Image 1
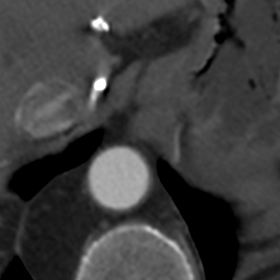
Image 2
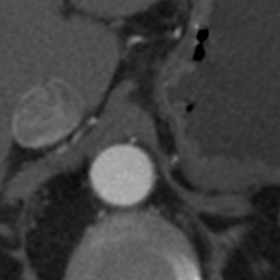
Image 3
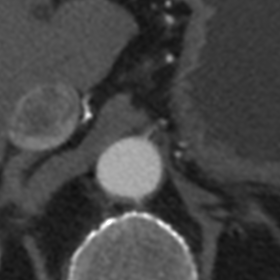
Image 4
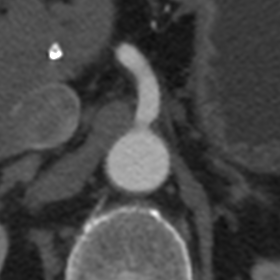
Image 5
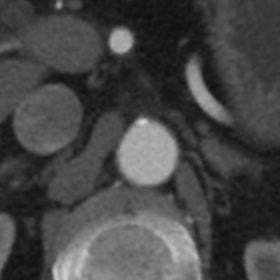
CT angiography of the aorta, axial stack going downward.
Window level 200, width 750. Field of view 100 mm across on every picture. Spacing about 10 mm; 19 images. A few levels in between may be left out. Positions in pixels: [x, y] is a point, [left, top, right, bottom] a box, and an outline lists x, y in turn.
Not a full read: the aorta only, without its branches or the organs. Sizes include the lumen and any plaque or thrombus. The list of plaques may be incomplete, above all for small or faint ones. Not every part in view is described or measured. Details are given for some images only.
Image 4. Aorta [108, 129, 167, 190]: no aneurysm, dissection or stenosis, diameter about 21 mm.
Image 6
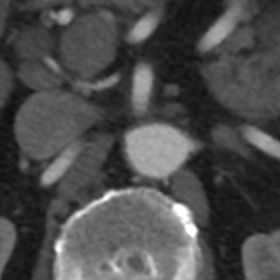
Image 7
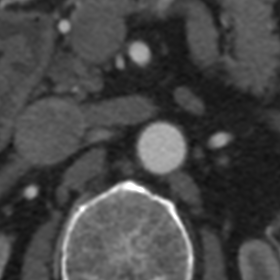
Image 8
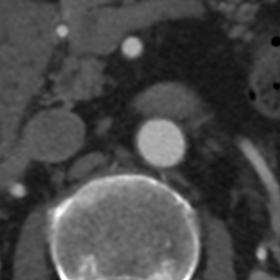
Image 6. Abdominal aorta [127, 125, 190, 177]: no aneurysm, dissection or stenosis, measuring 23 by 18 mm.
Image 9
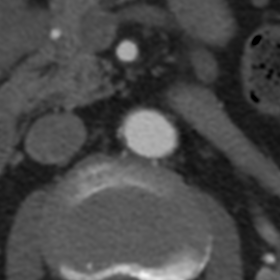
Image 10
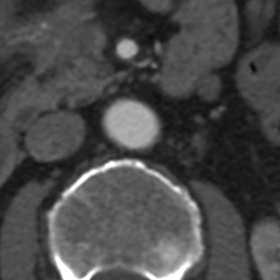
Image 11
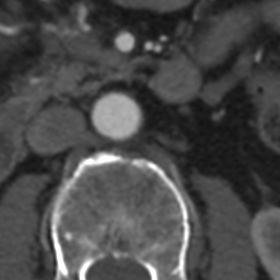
Image 9. Abdominal aorta [123, 112, 173, 156]: single lumen, without aneurysm or stenosis, 19 x 15 mm.
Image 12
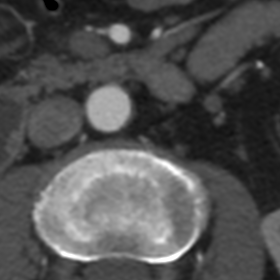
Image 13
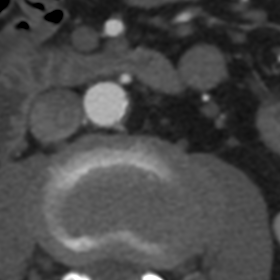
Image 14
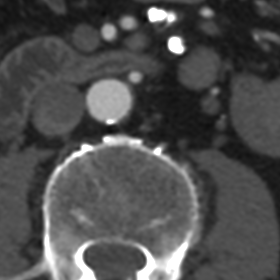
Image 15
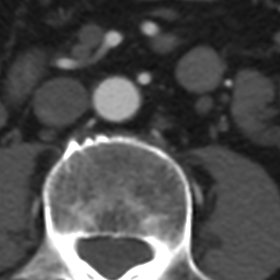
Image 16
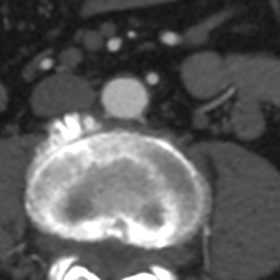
Image 15. Abdominal aorta [95, 80, 137, 118]: not aneurysmal, dissected or narrowed, measuring 16 by 14 mm.
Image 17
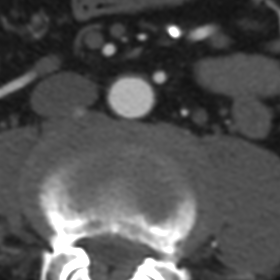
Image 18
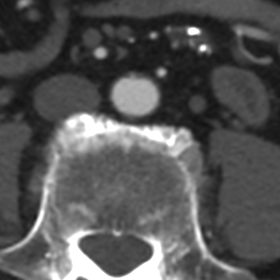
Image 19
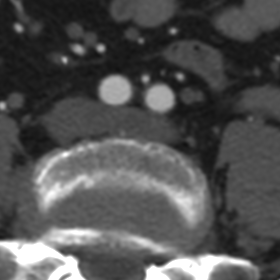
Image 18. Abdominal aorta [114, 78, 156, 113]: single lumen, without aneurysm or stenosis, measuring 16 by 13 mm.
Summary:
No aneurysm, dissection or stenosis on these images. Atherosclerosis, with aortic wall calcification.